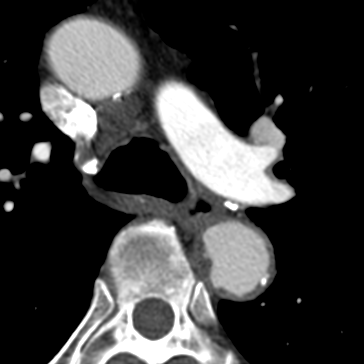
CT angiogram of the chest, axial slice.
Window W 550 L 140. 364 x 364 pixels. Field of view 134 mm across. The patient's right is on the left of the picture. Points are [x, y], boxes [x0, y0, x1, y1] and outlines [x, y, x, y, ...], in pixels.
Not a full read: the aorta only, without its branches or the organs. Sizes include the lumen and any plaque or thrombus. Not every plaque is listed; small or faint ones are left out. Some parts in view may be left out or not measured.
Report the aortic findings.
Ascending aorta outline [76, 19, 96, 20, 114, 28, 137, 53, 136, 79, 113, 100, 79, 96, 51, 65, 51, 37, 64, 24]: not aneurysmal, dissected or narrowed, about 28 mm wide, cut at a slant. Contrast-filled lumen: about 270 HU.
Descending thoracic aorta outline [226, 219, 245, 219, 258, 225, 267, 234, 272, 247, 269, 281, 246, 295, 225, 295, 213, 289, 200, 270, 199, 246, 204, 234]: single lumen, without aneurysm or stenosis, 29 x 27 mm. Contrast-filled lumen: outline [227, 222, 239, 223, 258, 234, 256, 242, 263, 241, 268, 254, 266, 273, 250, 291, 243, 290, 241, 295, 228, 291, 222, 285, 215, 287, 211, 279, 214, 261, 207, 255, 204, 234]. Non-calcified wall material: [205, 264], on the right side; [258, 230], on the left anterior side. Wall calcification: [263, 281], along the left posterior wall.